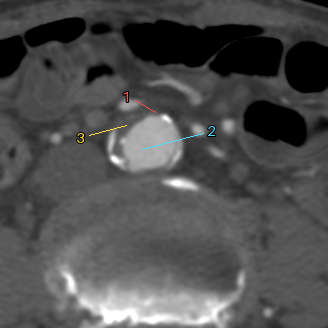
CT angiogram of the abdomen, axial slice.
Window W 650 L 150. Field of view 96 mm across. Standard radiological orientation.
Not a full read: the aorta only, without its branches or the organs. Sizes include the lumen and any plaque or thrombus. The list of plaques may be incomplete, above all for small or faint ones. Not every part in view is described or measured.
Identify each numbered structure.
1. Calcified plaque in the abdominal aorta.
2. Patent lumen of the abdominal aorta.
3. Wall thickening in the abdominal aorta.
Non-enhancing wall thickening of the abdominal aorta. Calcified plaque.